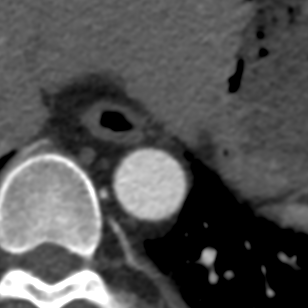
Axial CT angiography image of the chest.
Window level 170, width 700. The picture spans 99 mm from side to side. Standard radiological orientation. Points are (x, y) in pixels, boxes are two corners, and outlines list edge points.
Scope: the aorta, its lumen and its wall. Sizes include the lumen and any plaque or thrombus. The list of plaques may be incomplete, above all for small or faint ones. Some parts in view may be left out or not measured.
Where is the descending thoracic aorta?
(116, 150)-(184, 218).
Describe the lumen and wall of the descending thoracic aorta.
Lumen: about 340 HU.
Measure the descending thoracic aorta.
Measuring 23 by 22 mm.
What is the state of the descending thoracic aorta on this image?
Normal.